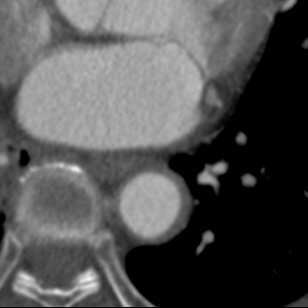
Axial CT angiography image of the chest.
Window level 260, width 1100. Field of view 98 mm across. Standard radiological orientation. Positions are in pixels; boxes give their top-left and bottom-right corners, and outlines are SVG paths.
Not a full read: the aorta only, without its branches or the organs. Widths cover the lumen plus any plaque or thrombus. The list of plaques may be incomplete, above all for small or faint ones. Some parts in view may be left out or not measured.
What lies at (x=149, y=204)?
Patent lumen of the descending aorta.
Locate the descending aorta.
Outline M142 173L172 177L185 190L189 201L185 224L172 237L160 242L137 237L124 224L120 213V192L133 177Z.
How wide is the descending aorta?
Diameter about 22 mm.
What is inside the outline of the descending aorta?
Patent lumen: near 430 HU. Non-calcified wall material: outline M180 189L185 190L189 201L187 220L172 237L156 242L155 238L179 214Z, on the left posterior side.
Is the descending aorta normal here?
No aneurysm, dissection or stenosis.